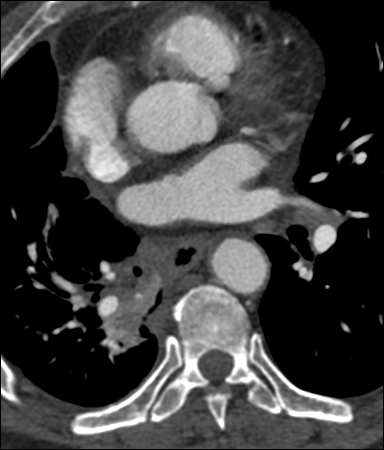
Axial CT angiogram image of the chest.
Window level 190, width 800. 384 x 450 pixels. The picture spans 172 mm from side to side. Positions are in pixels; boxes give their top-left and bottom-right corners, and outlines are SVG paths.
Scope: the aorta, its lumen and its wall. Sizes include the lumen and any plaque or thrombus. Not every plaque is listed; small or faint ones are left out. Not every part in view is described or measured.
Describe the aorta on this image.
[{"segment": "descending aorta", "location": "x1=215 y1=240 x2=264 y2=290", "finding": "single lumen, without aneurysm or stenosis", "size": "25 x 20 mm", "lumen": "near 330 HU"}]